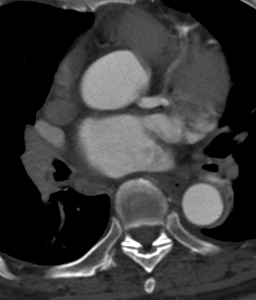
Axial CT angiogram image of the chest.
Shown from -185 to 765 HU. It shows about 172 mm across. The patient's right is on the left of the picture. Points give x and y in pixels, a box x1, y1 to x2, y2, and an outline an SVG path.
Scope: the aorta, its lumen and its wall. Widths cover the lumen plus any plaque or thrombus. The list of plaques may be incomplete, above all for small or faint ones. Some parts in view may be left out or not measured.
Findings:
Descending thoracic aorta x1=183 y1=184 x2=226 y2=224: single lumen, without aneurysm or stenosis, about 29 mm across. Patent lumen: about 410 HU. Non-calcified plaque or thrombus: outline M219 190L225 197L226 210L224 215L217 222L213 223V221L219 218L223 207L218 193Z, along the left wall.
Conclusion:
No aneurysm, dissection or stenosis here. Atherosclerosis, with non-calcified plaque or thrombus.